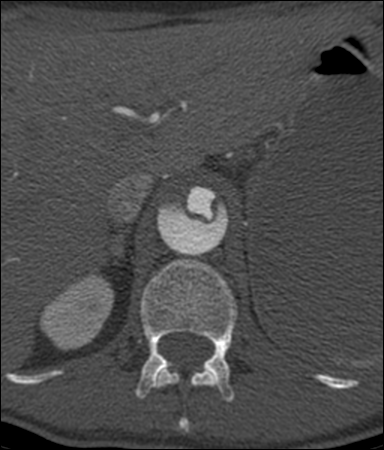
Axial CT angiogram image of the aorta.
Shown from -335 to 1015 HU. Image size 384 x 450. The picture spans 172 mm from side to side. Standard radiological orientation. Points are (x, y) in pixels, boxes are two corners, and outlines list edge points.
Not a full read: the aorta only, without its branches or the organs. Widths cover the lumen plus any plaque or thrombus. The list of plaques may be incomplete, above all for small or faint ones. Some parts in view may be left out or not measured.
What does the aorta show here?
Aorta: (158, 186)-(227, 255)
- finding: dissection, with two lumens
- size: diameter about 30 mm
- true lumen: (201, 198), on the anterior side
- false lumen: (178, 230), on the right posterior side, near 530 HU